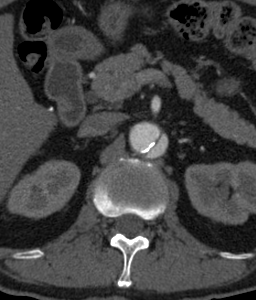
CT angiogram of the abdomen, axial slice.
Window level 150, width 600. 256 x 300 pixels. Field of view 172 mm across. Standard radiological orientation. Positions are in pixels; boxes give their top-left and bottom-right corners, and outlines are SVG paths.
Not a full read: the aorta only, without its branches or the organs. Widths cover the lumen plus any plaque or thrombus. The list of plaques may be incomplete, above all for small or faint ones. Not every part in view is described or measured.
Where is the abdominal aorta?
x1=130 y1=123 x2=166 y2=157.
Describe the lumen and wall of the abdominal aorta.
True lumen: outline M142 123L154 125L159 133L156 138H152L144 147H140L137 151L131 143L130 135L132 129L137 124Z, along the right anterior wall. False lumen: outline M163 134L166 137V146L164 150L155 157H147L148 152L158 143Z, on the left posterior side, near 220 HU. Wall calcification: (x=152, y=144), on the posterior side.
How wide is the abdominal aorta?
Measuring 26 by 21 mm.
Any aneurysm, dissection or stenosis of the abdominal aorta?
Dissection.